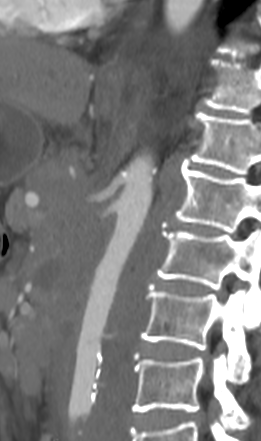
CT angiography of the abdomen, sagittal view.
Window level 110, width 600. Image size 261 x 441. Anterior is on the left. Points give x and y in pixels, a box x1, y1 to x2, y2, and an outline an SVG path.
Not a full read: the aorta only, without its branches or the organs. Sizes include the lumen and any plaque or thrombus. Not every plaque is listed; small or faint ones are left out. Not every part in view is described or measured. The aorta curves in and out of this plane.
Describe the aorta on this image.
Descending aorta outline M169 0H200V2L186 23L181 27H175L169 16Z: not aneurysmal, dissected or narrowed, cut off-center by this plane.
Abdominal aorta outline M137 158H144L156 170L149 173V205L117 274L98 340L97 393L90 396L95 400L72 398L91 288L115 233V204L126 190L121 173Z: no aneurysm, dissection or stenosis, only partly in this plane. Wall calcification: (x=93, y=397); (x=94, y=386); (x=98, y=372); (x=99, y=357).